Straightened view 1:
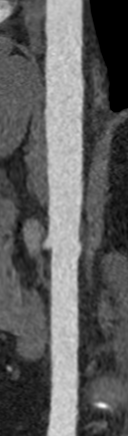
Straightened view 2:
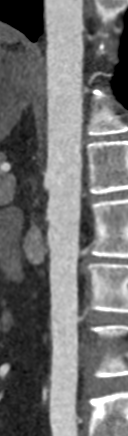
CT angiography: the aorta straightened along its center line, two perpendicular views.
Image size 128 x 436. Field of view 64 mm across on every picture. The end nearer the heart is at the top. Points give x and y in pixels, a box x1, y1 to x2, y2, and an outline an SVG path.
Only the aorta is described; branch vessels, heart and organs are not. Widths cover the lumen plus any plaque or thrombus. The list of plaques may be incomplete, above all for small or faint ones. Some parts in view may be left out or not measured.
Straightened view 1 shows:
Aorta from the descending thoracic part to the abdominal part x1=45 y1=0 x2=82 y2=435: normal, greatest width here about 18 mm.
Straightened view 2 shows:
Aorta from the descending thoracic part to the abdominal part x1=44 y1=0 x2=82 y2=435: unremarkable, greatest width here about 18 mm.
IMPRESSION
Normal aorta here.